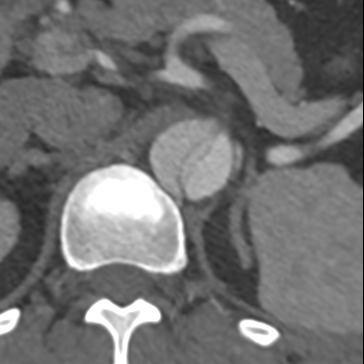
Transverse CT angiogram image through the aorta.
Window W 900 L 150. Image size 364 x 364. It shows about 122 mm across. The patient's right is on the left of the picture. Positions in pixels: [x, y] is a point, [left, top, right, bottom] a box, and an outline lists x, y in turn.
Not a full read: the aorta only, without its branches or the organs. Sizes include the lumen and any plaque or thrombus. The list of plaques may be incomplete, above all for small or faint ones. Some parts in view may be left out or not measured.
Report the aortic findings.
Aorta outline [184, 122, 209, 122, 231, 146, 231, 168, 225, 182, 210, 195, 198, 199, 167, 189, 150, 160, 150, 152, 158, 138]: dissected, with a true and a false lumen, about 26 mm across. True lumen: outline [218, 134, 223, 134, 231, 146, 229, 174, 210, 195, 191, 199, 182, 182, 184, 162, 206, 136], along the left posterior wall. False lumen: outline [184, 122, 209, 122, 211, 130, 185, 156, 180, 174, 175, 176, 179, 192, 173, 193, 158, 178, 150, 152, 162, 134], on the right anterior side, about 250 HU.